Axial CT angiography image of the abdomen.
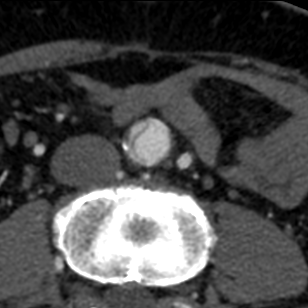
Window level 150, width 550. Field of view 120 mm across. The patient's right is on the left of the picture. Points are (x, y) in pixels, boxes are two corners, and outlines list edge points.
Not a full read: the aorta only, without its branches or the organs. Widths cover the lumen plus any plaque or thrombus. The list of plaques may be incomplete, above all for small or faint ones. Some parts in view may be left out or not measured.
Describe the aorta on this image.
Abdominal aorta (124, 119)-(168, 163): dissection, with two lumens, 19 x 16 mm. True lumen: outline (136, 141) (142, 147) (143, 162) (129, 156) (128, 152) (135, 149), on the right posterior side, near 230 HU. False lumen: outline (149, 119) (159, 121) (168, 135) (168, 149) (154, 163) (147, 163) (138, 140) (147, 128), along the left wall, near 270 HU.